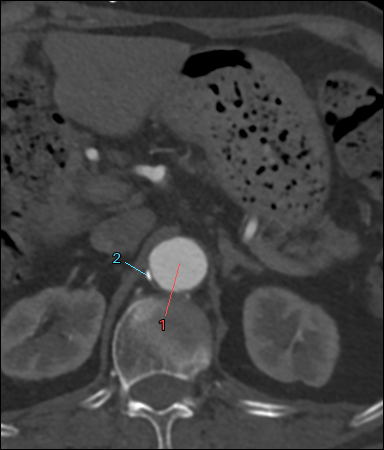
CT angiography of the aorta, axial slice.
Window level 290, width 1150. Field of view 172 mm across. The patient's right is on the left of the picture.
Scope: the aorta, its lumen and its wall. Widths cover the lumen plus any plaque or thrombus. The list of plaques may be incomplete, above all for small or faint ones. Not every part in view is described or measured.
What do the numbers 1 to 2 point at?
1. Contrast-filled lumen of the aorta.
2. Calcified plaque in the aorta.
Mild dilatation of the aorta. Atherosclerosis, with calcified plaque.